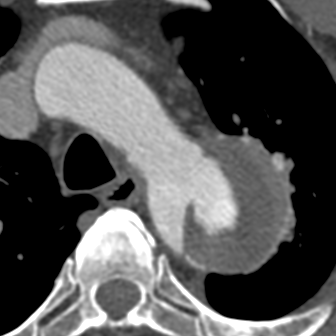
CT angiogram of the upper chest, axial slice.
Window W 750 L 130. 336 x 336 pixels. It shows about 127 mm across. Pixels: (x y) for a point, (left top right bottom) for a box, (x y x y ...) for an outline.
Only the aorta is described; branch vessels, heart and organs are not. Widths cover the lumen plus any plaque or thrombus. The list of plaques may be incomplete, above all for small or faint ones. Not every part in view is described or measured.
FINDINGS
Aortic arch outline (90 38 98 38 149 87 189 140 208 147 225 135 238 135 264 158 280 194 275 251 243 269 214 274 201 262 182 258 159 236 145 183 124 153 82 125 58 118 30 79 37 52 48 41): partly aneurysmal, cut lengthwise, about 45 mm wide. Lumen: (96 92), near 300 HU. False lumen: outline (204 156 211 156 220 164 222 173 233 185 238 204 234 228 225 228 222 233 213 236 207 235 195 221 191 205 193 185), near 360 HU. Non-calcified wall material: outline (225 135 248 142 270 167 280 194 280 240 279 247 262 260 229 274 214 274 186 253 184 235 188 225 200 227 211 238 234 234 241 227 239 196 211 155 212 145).
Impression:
Aneurysm in part of the aortic arch.